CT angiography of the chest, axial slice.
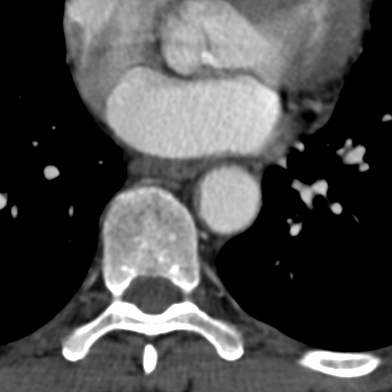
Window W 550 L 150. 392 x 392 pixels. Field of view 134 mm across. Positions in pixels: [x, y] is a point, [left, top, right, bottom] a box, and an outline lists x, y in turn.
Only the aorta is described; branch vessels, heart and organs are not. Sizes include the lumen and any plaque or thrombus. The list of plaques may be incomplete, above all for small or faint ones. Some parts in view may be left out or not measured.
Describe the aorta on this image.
Descending thoracic aorta [193, 168, 259, 233]: no aneurysm, dissection or stenosis, 23 x 22 mm.